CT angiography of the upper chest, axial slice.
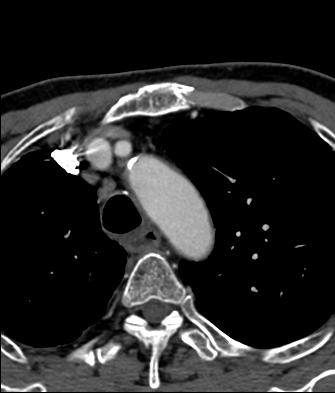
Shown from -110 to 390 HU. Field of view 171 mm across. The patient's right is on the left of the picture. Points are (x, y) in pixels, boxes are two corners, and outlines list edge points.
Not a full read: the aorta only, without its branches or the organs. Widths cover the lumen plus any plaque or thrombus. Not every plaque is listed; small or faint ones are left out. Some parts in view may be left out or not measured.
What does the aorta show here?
Aortic arch outline (121, 140) (126, 140) (130, 144) (132, 155) (151, 156) (180, 174) (192, 185) (202, 200) (211, 231) (209, 249) (201, 257) (188, 256) (181, 252) (143, 209) (128, 179) (127, 157) (120, 156) (115, 152) (115, 144): no aneurysm, dissection or stenosis, seen along its length, about 26 mm in width. Wall calcification: (133, 160).